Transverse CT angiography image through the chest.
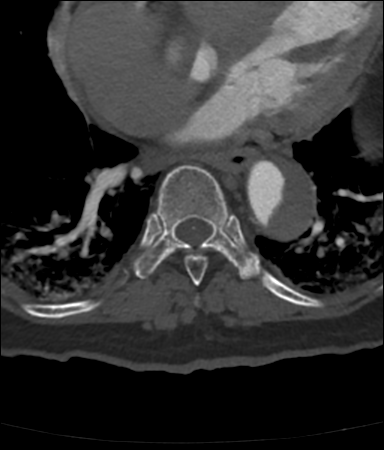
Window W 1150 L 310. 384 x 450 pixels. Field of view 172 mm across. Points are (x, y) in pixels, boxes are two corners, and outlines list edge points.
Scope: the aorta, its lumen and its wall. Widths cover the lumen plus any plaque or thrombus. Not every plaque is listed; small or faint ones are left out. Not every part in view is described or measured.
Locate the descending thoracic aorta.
(248, 156)-(311, 237).
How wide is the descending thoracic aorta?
Short axis about 28 mm (oblique cut).
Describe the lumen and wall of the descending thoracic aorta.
True lumen: (265, 197), on the right side, about 520 HU. False lumen: outline (273, 156) (281, 156) (297, 165) (302, 170) (311, 191) (309, 220) (297, 233) (287, 237) (270, 236) (264, 230) (276, 210) (281, 211) (284, 208) (285, 177) (271, 160), along the left posterior wall, about 80 HU.
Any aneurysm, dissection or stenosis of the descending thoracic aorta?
Dissection, with two lumens.